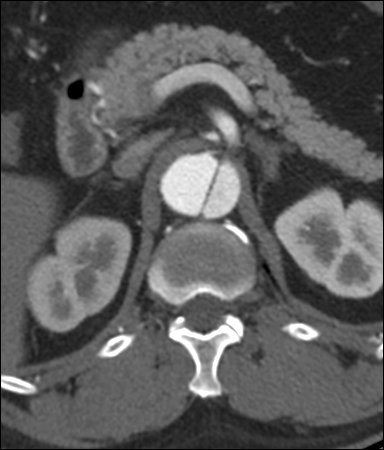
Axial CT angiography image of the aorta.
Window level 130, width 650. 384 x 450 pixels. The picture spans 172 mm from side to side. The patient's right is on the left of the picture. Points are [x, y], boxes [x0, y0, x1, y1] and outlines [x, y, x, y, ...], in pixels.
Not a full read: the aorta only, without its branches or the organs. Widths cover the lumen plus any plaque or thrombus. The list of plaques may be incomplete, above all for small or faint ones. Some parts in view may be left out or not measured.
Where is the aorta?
[161, 150, 240, 218].
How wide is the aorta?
Measuring 37 by 30 mm.
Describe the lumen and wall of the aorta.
True lumen: outline [225, 159, 239, 173, 240, 196, 224, 215, 204, 218, 202, 211, 209, 204, 215, 161, 221, 162], along the left wall. False lumen: outline [206, 150, 212, 152, 213, 156, 209, 200, 197, 215, 177, 212, 162, 198, 162, 174, 180, 155, 195, 155], on the right side, near 380 HU.
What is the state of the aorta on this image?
Dissection, with two lumens.